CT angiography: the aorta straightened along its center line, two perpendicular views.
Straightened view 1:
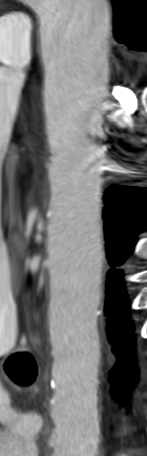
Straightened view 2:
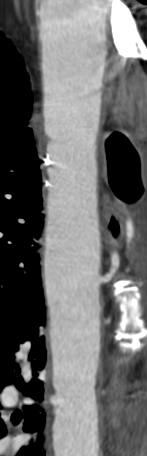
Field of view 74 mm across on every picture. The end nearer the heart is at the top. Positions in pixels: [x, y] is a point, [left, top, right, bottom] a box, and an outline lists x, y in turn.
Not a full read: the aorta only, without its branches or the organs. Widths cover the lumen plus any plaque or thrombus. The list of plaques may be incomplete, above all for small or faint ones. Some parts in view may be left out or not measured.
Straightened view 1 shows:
Aorta from the ascending part to the descending thoracic part outline [24, 0, 104, 0, 108, 14, 104, 84, 116, 103, 104, 117, 111, 177, 98, 181, 97, 197, 97, 455, 48, 455, 46, 449, 51, 145, 40, 16]: not aneurysmal, dissected or narrowed, greatest width here about 33 mm. Non-calcified plaque or thrombus: [48, 300]; outline [50, 345, 54, 356, 51, 370, 48, 368, 51, 364, 46, 350]; outline [49, 415, 56, 426, 50, 439, 47, 437, 50, 426]. Wall calcification: [52, 384].
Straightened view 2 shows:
Aorta from the ascending part to the descending thoracic part outline [43, 0, 109, 1, 94, 140, 102, 370, 98, 455, 47, 451, 50, 175, 42, 160, 44, 143, 52, 140, 45, 130, 36, 17]: no aneurysm, dissection or stenosis, greatest width here about 32 mm. Non-calcified plaque or thrombus: [50, 386]; [51, 420]. Wall calcification: [47, 161]; [47, 183].
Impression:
No aneurysm, dissection or stenosis here. Atherosclerosis, with calcified and non-calcified wall material.